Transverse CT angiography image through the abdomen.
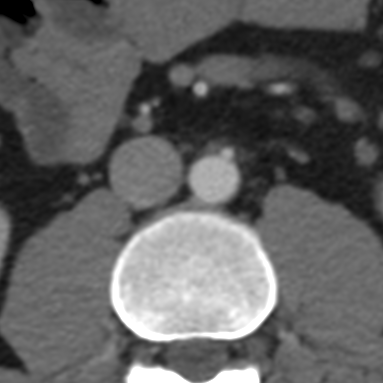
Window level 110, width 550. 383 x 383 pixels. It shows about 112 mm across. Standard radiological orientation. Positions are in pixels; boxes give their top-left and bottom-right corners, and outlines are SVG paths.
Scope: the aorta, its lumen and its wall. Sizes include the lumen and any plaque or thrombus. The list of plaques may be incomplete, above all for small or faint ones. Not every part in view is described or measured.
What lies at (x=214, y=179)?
Contrast-filled lumen of the abdominal aorta.
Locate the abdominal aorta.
Outline M207 156L228 158L238 173L236 188L215 203H202L191 187L193 165Z.
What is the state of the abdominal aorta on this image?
Normal.
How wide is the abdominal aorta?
Diameter about 14 mm.
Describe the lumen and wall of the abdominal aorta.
Contrast-filled lumen: about 210 HU.